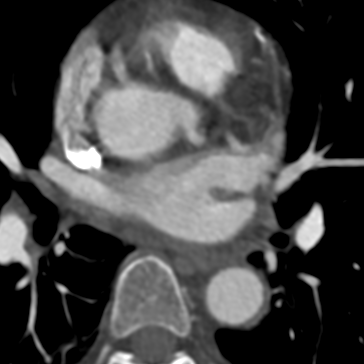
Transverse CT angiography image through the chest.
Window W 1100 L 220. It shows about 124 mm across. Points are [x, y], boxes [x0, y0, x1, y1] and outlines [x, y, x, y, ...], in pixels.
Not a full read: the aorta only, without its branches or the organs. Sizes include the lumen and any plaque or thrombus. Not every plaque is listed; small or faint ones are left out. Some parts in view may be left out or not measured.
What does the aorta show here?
Proximal ascending aorta [95, 83, 196, 158]: normal, about 25 mm wide, cut at a slant.
Descending aorta [207, 268, 261, 322]: normal, diameter about 19 mm. Contrast-filled lumen: near 420 HU.